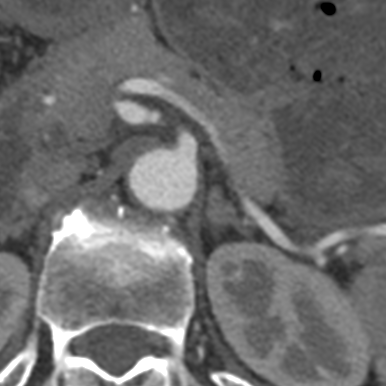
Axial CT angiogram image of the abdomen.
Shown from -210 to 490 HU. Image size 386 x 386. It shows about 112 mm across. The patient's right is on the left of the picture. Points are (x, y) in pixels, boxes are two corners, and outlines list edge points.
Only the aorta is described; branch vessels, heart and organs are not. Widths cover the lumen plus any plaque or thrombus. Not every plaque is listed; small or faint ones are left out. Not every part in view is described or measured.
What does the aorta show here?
Abdominal aorta (132, 151)-(193, 208): single lumen, without aneurysm or stenosis, about 18 mm across.